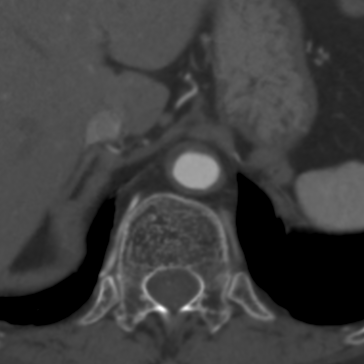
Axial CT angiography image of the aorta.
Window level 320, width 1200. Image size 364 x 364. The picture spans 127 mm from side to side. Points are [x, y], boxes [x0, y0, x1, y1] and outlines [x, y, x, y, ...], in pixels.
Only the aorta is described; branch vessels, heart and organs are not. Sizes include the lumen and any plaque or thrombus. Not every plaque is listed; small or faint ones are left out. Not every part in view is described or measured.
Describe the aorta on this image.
Aorta: [165, 142, 225, 193]
- finding: not aneurysmal, dissected or narrowed
- size: 22 x 18 mm
- contrast-filled lumen: outline [186, 152, 204, 154, 216, 162, 219, 172, 214, 183, 204, 189, 180, 183, 173, 175, 173, 167], about 470 HU
- non-calcified wall material: outline [183, 142, 200, 142, 214, 150, 219, 159, 186, 151, 174, 161, 173, 178, 169, 179, 165, 171, 167, 152], on the right anterior side; [220, 181], along the left posterior wall